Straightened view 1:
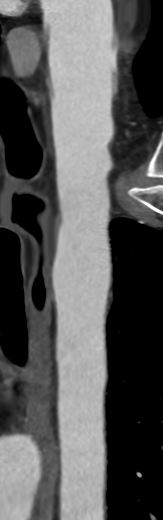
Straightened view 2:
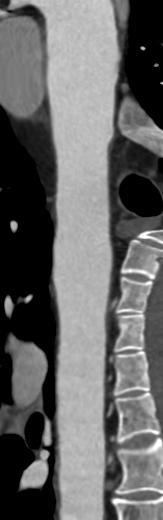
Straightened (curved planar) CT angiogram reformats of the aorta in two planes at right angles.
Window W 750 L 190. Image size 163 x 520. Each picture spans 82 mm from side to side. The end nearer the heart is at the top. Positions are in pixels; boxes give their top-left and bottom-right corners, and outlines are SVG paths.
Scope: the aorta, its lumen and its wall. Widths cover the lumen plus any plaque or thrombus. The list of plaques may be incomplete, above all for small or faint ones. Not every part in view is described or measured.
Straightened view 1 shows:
Aorta from the ascending part to the descending thoracic part x1=40 y1=0 x2=116 y2=519: single lumen, without dissection or stenosis; this cut does not show the true width, up to about 33 mm wide on this picture.
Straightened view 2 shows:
Aorta from the ascending part to the descending thoracic part outline M11 0H110L113 8L118 59L113 88L112 135L105 152L111 259L103 322L102 519H61L58 431L61 321L54 281L58 156L46 79L47 22L35 4Z: borderline calibre in the ascending part; not dissected or narrowed, greatest width here about 35 mm.
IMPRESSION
Borderline calibre of the proximal ascending aorta.